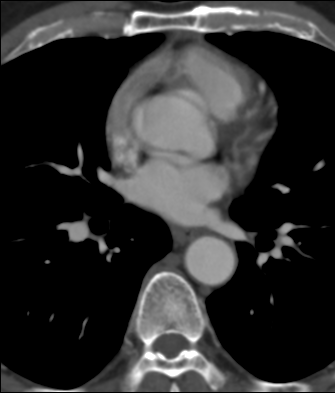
Transverse CT angiogram image through the chest.
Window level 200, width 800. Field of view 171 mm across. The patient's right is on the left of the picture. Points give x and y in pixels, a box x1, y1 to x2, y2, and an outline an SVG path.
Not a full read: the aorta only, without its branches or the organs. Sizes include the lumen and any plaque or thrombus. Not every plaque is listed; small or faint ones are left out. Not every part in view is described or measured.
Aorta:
Descending thoracic aorta x1=186 y1=237 x2=233 y2=283: no aneurysm, dissection or stenosis, diameter about 24 mm.
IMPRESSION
No aneurysm, dissection or stenosis here.